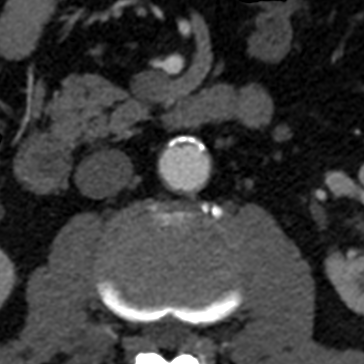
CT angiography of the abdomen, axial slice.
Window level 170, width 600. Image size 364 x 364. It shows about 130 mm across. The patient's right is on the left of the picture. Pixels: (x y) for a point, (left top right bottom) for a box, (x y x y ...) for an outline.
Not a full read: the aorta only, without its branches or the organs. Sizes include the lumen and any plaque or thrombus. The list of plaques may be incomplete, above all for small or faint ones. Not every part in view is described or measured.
Aorta:
Abdominal aorta (159 135 209 190): single lumen, without aneurysm or stenosis, diameter about 19 mm. Lumen: about 260 HU. Calcified plaque: (182 139), along the anterior wall.
Impression:
No aneurysm, dissection or stenosis here. Atherosclerosis, with aortic wall calcification.